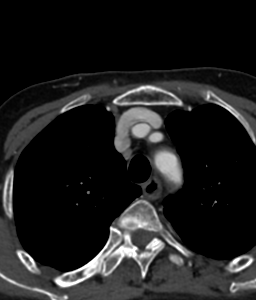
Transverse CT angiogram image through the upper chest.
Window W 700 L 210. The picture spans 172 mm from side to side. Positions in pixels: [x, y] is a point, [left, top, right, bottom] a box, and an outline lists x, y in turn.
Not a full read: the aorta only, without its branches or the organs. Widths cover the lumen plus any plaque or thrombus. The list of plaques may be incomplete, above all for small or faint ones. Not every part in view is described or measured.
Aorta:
Aortic arch outline [159, 151, 171, 152, 176, 157, 181, 173, 181, 180, 179, 182, 169, 180, 156, 167, 154, 157]: single lumen, without aneurysm or stenosis, cut off-center by this plane.
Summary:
No aneurysm, dissection or stenosis here.